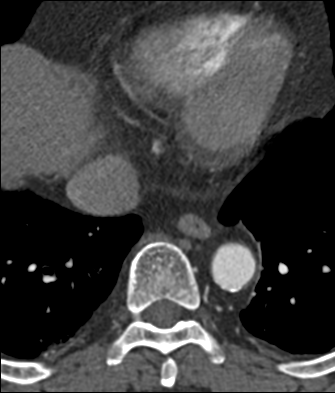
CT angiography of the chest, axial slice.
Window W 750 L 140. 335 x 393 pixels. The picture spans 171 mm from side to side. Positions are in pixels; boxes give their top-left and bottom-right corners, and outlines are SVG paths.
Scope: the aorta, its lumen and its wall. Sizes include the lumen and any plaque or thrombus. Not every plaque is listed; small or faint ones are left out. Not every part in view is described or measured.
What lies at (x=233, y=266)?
Contrast-filled lumen of the descending thoracic aorta.
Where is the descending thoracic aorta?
Outline M227 238H242L251 242L260 251L264 260V275L261 282L247 295H223L208 282L206 276L208 253L218 242Z.
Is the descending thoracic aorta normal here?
Single lumen, without aneurysm or stenosis.
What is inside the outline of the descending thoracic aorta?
Contrast-filled lumen: (x=233, y=266). Calcified plaque: (x=233, y=290), along the posterior wall.
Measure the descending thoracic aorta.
About 30 mm across.